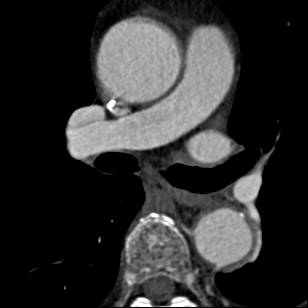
Axial CT angiogram image of the chest.
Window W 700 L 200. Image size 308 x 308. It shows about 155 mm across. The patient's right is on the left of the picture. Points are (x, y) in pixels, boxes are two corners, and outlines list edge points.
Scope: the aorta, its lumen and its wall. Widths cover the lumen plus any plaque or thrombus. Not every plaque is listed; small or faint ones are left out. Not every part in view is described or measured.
Findings:
Ascending aorta outline (123, 21) (142, 21) (146, 24) (153, 24) (174, 40) (179, 57) (178, 72) (173, 82) (157, 97) (143, 101) (125, 100) (120, 96) (114, 96) (99, 77) (98, 56) (102, 42) (106, 34): wider than usual, diameter about 41 mm.
Descending thoracic aorta outline (222, 208) (243, 212) (255, 230) (254, 247) (251, 253) (234, 264) (215, 264) (207, 259) (196, 245) (195, 230) (199, 222) (205, 216): not aneurysmal, dissected or narrowed, diameter about 30 mm. Non-calcified plaque or thrombus: (253, 231), on the left side, near 110 HU. Calcified plaque: (241, 215), on the left anterior side.
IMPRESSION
Mild dilatation of the ascending aorta. Atherosclerosis, with calcified and non-calcified wall material.